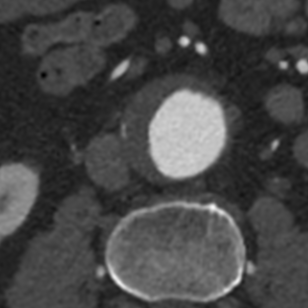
CT angiogram of the abdomen, axial slice.
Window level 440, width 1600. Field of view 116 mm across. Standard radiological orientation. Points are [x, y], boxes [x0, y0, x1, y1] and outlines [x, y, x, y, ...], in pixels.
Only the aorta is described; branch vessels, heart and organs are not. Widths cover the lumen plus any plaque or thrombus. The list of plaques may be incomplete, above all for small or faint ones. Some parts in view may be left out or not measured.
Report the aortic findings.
Abdominal aorta: [121, 78, 226, 182]
- finding: aneurysmal
- size: 40 x 39 mm
- patent lumen: outline [182, 88, 200, 92, 219, 103, 225, 116, 226, 139, 216, 160, 203, 171, 183, 178, 171, 178, 158, 171, 149, 154, 149, 123, 165, 99], along the left wall
- non-calcified plaque or thrombus: [137, 123], along the right wall